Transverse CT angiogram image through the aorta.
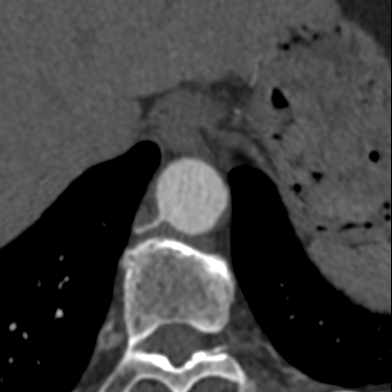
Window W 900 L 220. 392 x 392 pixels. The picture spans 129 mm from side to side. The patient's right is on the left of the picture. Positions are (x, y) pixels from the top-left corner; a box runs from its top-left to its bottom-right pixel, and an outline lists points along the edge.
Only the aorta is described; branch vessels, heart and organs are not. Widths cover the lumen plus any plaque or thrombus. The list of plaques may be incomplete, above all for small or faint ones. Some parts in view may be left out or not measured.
Aorta:
Aorta outline (179, 160) (200, 160) (220, 178) (229, 201) (229, 218) (220, 228) (186, 234) (158, 217) (158, 179): not aneurysmal, dissected or narrowed, about 25 mm across. Non-calcified wall material: (224, 217), on the left posterior side, near 30 HU.
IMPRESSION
No aneurysm, dissection or stenosis here. Atherosclerosis, with non-calcified plaque or thrombus.